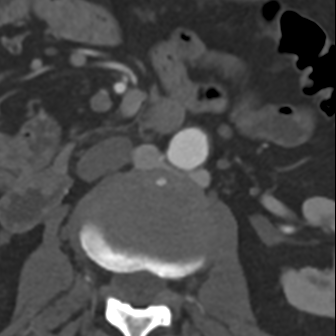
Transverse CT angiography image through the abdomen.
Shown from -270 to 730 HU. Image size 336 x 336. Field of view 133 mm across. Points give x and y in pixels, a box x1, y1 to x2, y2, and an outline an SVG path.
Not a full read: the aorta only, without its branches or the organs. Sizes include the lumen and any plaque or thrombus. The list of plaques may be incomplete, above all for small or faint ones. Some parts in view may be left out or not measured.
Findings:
Abdominal aorta x1=168 y1=128 x2=206 y2=168: single lumen, without aneurysm or stenosis, measuring 17 by 15 mm.
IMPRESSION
No aneurysm, dissection or stenosis here.